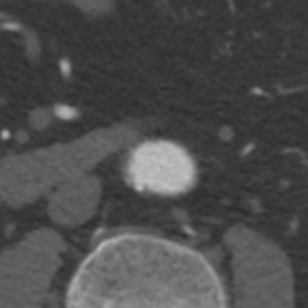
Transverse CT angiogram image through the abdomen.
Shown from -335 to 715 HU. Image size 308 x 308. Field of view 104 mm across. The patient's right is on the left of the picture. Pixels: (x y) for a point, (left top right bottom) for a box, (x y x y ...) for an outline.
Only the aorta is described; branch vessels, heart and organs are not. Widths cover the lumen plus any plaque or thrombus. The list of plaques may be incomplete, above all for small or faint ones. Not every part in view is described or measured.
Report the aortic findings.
Abdominal aorta (129 142 193 192): no aneurysm, dissection or stenosis, short axis about 17 mm (oblique cut). Contrast-filled lumen: near 410 HU.